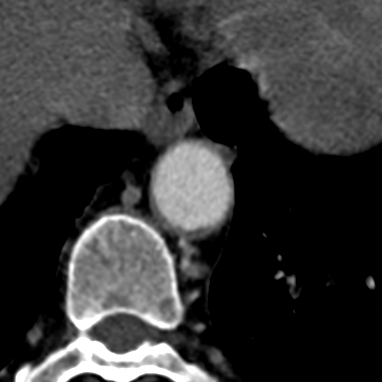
Transverse CT angiography image through the chest.
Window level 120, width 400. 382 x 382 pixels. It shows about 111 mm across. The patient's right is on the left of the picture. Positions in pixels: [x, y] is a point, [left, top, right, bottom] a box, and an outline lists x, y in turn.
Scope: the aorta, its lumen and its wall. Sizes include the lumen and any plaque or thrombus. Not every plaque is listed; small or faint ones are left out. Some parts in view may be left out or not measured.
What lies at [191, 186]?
Lumen of the descending aorta.
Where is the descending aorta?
[152, 144, 229, 235].
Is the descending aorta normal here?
No aneurysm, dissection or stenosis.
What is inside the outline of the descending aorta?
Lumen: about 200 HU.
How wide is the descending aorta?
Measuring 27 by 23 mm.